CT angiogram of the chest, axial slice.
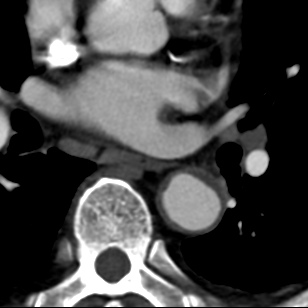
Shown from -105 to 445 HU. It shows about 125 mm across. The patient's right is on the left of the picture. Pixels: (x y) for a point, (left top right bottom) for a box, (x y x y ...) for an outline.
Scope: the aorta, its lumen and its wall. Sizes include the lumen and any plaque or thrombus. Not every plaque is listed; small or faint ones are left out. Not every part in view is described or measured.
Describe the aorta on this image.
Descending thoracic aorta outline (185 164 208 167 226 186 226 212 205 233 179 233 159 213 157 192 160 183 170 171): no aneurysm, dissection or stenosis, diameter about 29 mm. Contrast-filled lumen: outline (180 174 196 179 214 192 219 202 214 219 202 228 182 226 170 217 165 207 164 192). Non-calcified plaque or thrombus: (208 178), around most of the circumference, near 30 HU.